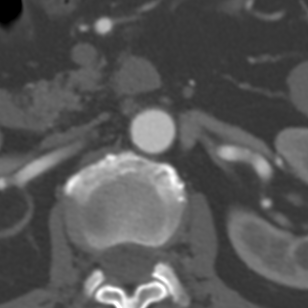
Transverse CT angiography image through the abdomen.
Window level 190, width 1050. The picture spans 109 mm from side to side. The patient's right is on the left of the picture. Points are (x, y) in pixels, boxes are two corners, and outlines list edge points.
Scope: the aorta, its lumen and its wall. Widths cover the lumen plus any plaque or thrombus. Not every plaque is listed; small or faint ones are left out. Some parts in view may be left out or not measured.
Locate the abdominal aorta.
Outline (141, 109) (158, 109) (172, 119) (176, 139) (167, 150) (148, 153) (127, 139) (129, 121).
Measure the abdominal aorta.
About 17 mm across.
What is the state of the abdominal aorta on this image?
Not aneurysmal, dissected or narrowed.
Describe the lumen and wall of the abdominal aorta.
Patent lumen: near 410 HU.